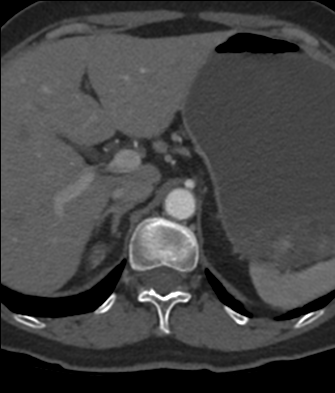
Transverse CT angiogram image through the aorta.
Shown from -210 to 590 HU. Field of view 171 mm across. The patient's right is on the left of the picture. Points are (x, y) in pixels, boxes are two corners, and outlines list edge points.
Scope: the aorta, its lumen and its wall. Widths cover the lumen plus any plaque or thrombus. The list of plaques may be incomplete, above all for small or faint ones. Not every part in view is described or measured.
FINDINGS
Aorta (165, 189)-(194, 219): unremarkable, diameter about 16 mm. Lumen: near 340 HU.
Impression:
Normal aorta here.